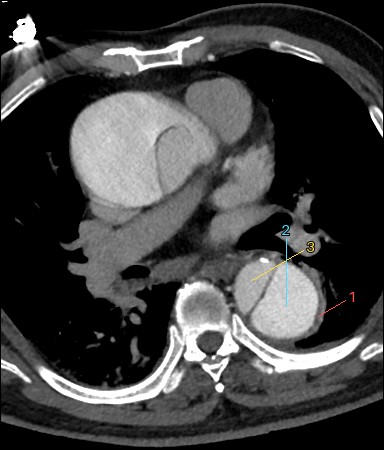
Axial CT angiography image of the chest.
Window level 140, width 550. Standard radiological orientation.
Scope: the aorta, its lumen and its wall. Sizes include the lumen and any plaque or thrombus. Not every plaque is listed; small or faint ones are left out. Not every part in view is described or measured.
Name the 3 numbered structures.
1. Non-calcified wall material in the descending thoracic aorta.
2. False lumen of the descending thoracic aorta.
3. True lumen of the descending thoracic aorta.
Dissection of the descending thoracic aorta.